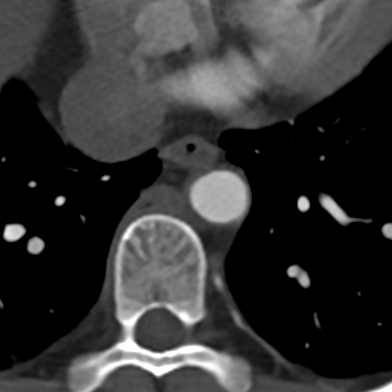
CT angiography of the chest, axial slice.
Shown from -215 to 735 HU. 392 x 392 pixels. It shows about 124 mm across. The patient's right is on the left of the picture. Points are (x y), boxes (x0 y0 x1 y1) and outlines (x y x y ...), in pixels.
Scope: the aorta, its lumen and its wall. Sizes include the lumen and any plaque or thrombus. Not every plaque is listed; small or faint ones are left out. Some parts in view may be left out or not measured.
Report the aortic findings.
Descending aorta outline (214 171 230 171 246 187 246 206 229 221 211 221 192 204 192 186): normal, diameter about 17 mm.